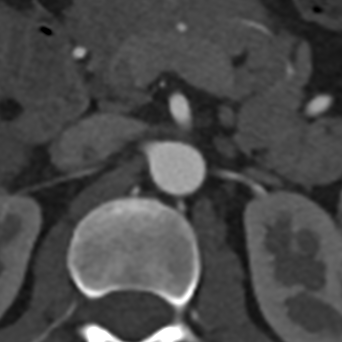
CT angiography of the abdomen, axial slice.
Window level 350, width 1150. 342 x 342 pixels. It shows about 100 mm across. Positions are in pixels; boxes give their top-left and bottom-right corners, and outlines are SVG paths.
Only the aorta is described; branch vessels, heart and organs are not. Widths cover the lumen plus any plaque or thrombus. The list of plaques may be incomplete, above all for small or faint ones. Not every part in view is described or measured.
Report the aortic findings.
[{"segment": "abdominal aorta", "location": "x1=150 y1=143 x2=202 y2=191", "finding": "unremarkable", "size": "about 13 mm wide, cut at a slant"}]